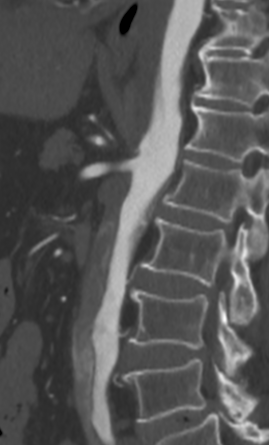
Sagittal CT angiography reformat of the abdominal aorta.
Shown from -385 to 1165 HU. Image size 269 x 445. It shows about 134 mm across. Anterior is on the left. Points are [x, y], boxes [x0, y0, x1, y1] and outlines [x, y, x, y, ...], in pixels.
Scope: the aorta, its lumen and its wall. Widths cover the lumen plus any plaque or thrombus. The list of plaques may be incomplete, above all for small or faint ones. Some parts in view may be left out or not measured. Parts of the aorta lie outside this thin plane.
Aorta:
Aorta from the descending thoracic part to the abdominal part [70, 0, 208, 428]: dissection, with two lumens, up to about 27 mm wide on this picture. True lumen: [155, 159]. False lumen: outline [127, 180, 130, 183, 118, 213, 105, 291, 91, 325, 94, 369, 92, 406, 88, 407, 92, 427, 88, 428, 82, 426, 79, 409, 71, 398, 72, 322, 82, 307, 81, 292, 89, 273, 86, 265, 91, 261, 101, 215]; outline [146, 0, 173, 0, 161, 42, 148, 127, 137, 147, 130, 148, 130, 120, 134, 113, 132, 90, 135, 88, 136, 75, 134, 72, 138, 68, 134, 63, 135, 37, 141, 28, 140, 17, 148, 3]; outline [186, 56, 189, 57, 189, 65, 186, 72, 185, 92, 182, 94, 180, 78].
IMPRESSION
Dissection of the descending thoracic aorta and abdominal aorta.